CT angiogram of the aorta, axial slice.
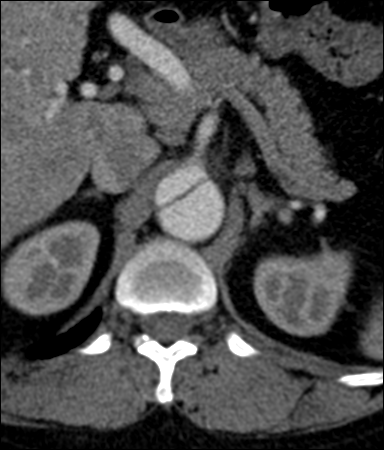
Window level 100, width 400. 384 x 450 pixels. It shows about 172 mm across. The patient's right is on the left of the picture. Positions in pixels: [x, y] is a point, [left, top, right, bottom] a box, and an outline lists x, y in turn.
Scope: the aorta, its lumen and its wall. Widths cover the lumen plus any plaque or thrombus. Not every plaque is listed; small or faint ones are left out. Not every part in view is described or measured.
FINDINGS
Aorta [156, 161, 222, 240]: dissection, 35 x 29 mm. True lumen: outline [197, 163, 203, 167, 204, 173, 172, 201, 167, 201, 164, 206, 157, 204, 158, 184, 177, 168], along the right anterior wall, about 170 HU. False lumen: outline [203, 175, 215, 185, 222, 199, 221, 221, 212, 233, 201, 239, 186, 240, 174, 236, 162, 225, 159, 213, 174, 201, 181, 200, 192, 192, 201, 183, 199, 179], along the left posterior wall, about 170 HU.
Summary:
Dissection of the aorta.